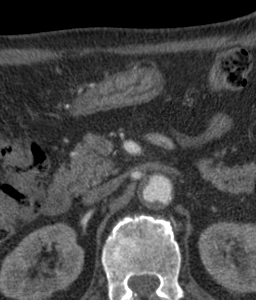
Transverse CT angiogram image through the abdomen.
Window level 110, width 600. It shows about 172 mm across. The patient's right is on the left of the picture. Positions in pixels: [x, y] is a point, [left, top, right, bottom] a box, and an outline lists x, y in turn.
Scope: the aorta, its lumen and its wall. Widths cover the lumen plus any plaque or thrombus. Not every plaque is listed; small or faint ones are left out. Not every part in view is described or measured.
Findings:
Abdominal aorta [139, 175, 171, 207]: single lumen, without aneurysm or stenosis, measuring 23 by 22 mm. Lumen: outline [154, 176, 161, 176, 168, 180, 170, 192, 166, 200, 160, 201, 154, 199, 150, 201, 144, 198, 143, 191], about 240 HU. Non-calcified plaque or thrombus: outline [149, 175, 153, 176, 142, 191, 143, 198, 150, 202, 158, 200, 164, 205, 161, 207, 149, 207, 144, 204, 139, 197, 139, 185, 142, 180], along the right posterior wall, about 40 HU.
Conclusion:
No aneurysm, dissection or stenosis here. Atherosclerosis, with non-calcified plaque or thrombus.